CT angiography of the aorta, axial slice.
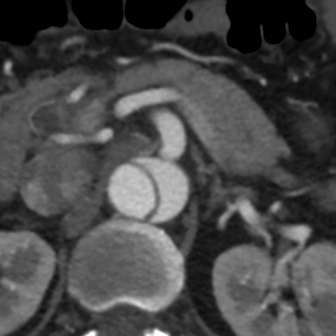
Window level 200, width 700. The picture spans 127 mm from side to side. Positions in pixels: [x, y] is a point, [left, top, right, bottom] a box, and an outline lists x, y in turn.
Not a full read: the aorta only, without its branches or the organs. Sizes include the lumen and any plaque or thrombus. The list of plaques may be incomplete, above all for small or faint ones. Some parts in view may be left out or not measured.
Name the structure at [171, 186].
False lumen of the aorta.
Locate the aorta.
Outline [137, 158, 168, 158, 186, 177, 186, 199, 172, 217, 164, 221, 139, 219, 122, 212, 112, 202, 109, 196, 111, 175, 121, 165, 129, 165].
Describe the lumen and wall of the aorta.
True lumen: [124, 178], along the right wall. False lumen: outline [141, 158, 169, 160, 186, 177, 186, 199, 172, 217, 168, 218, 162, 210, 159, 187], on the left side, about 340 HU.
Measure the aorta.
30 x 24 mm.
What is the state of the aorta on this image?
Dissection.